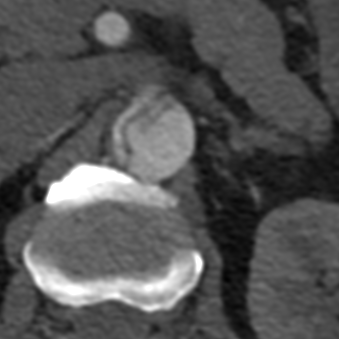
Axial CT angiography image of the abdomen.
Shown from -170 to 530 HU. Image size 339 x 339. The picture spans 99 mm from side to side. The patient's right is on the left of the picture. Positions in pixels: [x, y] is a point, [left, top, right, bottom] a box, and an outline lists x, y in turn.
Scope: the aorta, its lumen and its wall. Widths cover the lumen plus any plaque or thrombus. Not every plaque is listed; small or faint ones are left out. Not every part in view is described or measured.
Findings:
Abdominal aorta [114, 99, 194, 179]: dissected, with a true and a false lumen, diameter about 23 mm. True lumen: [118, 139], on the right side. False lumen: [162, 149], along the left posterior wall, about 240 HU.
IMPRESSION
Dissection of the abdominal aorta.